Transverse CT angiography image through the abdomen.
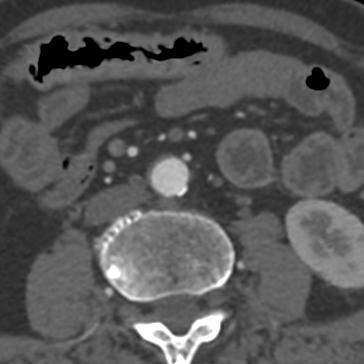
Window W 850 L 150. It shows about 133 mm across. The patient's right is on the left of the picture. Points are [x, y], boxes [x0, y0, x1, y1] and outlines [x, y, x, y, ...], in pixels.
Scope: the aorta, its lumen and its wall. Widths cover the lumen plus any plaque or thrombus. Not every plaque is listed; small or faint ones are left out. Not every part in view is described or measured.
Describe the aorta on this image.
Abdominal aorta: outline [160, 157, 176, 159, 185, 167, 188, 190, 183, 196, 168, 198, 154, 186, 151, 170]
- finding: no aneurysm, dissection or stenosis
- size: about 13 mm wide, cut at a slant
- wall calcification: [183, 190], on the left posterior side